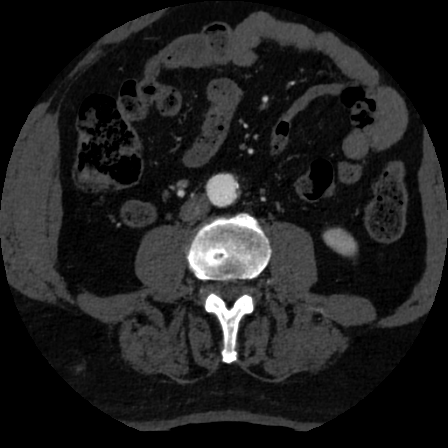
Transverse CT image through the abdomen.
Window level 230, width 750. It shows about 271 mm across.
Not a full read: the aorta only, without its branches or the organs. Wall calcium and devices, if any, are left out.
In view: abdominal aorta.
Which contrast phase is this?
Arterial phase. The aortic blood measures about 380 HU.
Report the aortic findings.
No aneurysm or dissection.